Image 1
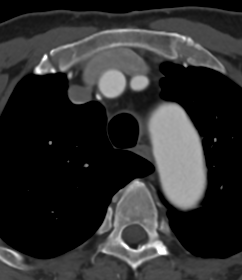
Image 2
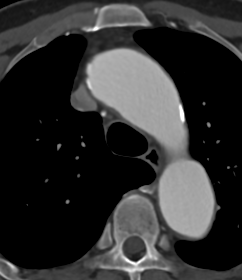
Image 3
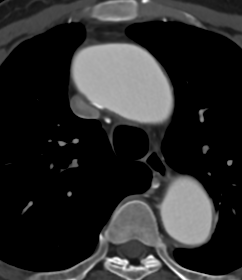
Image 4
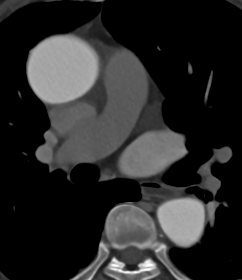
Consecutive axial CT angiogram images running from head to feet.
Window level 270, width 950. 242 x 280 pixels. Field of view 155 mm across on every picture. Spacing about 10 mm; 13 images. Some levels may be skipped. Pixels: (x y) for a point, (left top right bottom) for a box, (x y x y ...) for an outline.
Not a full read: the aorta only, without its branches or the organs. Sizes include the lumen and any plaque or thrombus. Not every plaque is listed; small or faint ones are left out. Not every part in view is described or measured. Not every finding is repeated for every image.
Image 4. Proximal ascending aorta outline (61 35 76 37 94 51 97 56 97 74 90 88 79 96 64 102 48 102 42 100 30 85 27 72 28 61 30 52 38 44 52 36): dilated, diameter about 45 mm. Descending aorta outline (185 198 195 199 203 205 204 221 202 231 194 242 189 245 179 245 163 230 158 218 158 208 167 201): wider than usual, about 31 mm across.
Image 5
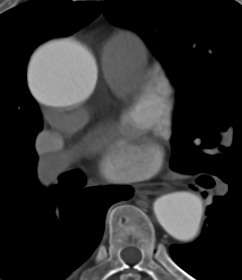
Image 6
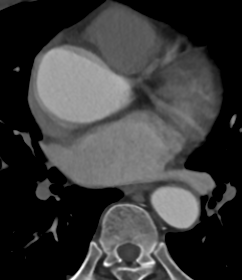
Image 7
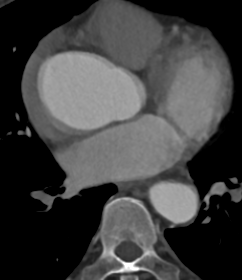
Image 6. Descending aorta outline (161 187 182 188 189 191 195 197 198 202 198 213 189 226 177 227 171 225 160 216 152 203 152 195): no aneurysm, dissection or stenosis, short axis about 24 mm (oblique cut).
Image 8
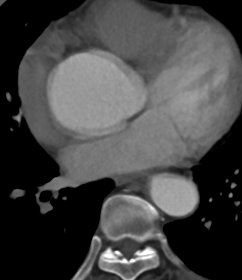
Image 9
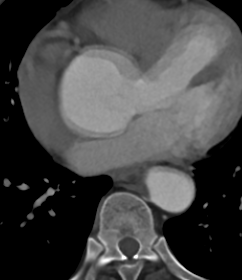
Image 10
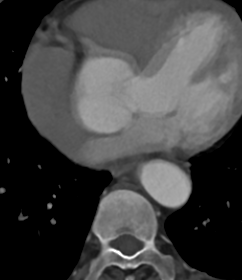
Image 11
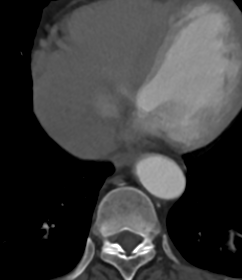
Image 11. Aorta outline (148 156 165 157 172 160 179 167 184 178 184 186 176 197 162 198 156 196 140 181 136 173 136 165 140 160): not aneurysmal, dissected or narrowed, about 25 mm wide, cut at a slant.
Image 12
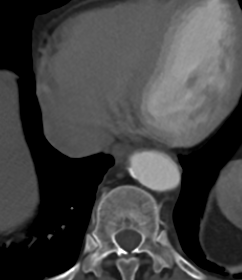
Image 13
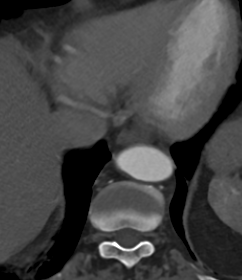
Image 13. Aorta outline (135 146 151 147 166 156 171 164 170 174 160 180 143 180 135 178 122 169 117 164 118 156 125 150): single lumen, without dissection or stenosis; this cut does not show the true width, about 22 mm wide, cut at a slant.
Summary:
Dilatation of the ascending aorta, seen from images 3 to 5. Mild dilatation of the aortic arch and descending aorta, seen from images 2 to 5. No dissection or stenosis on these images. Atherosclerosis, with calcified plaque.